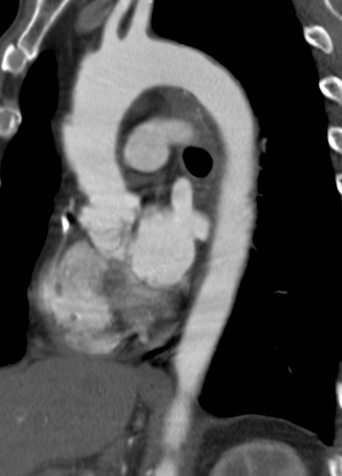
Oblique sagittal (candy-cane) CT angiography reformat of the thoracic aorta.
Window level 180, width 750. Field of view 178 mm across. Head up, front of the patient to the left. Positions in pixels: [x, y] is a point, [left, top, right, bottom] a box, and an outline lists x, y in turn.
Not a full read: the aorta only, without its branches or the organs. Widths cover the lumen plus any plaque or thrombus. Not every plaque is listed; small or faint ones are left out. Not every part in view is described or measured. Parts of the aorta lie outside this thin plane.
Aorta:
Aorta from the ascending part to the descending thoracic part [62, 31, 251, 448]: single lumen, without aneurysm or stenosis, up to about 32 mm wide on this picture. Non-calcified wall material: outline [76, 60, 82, 61, 81, 68, 77, 80, 72, 83, 69, 79, 76, 71, 72, 66]; outline [205, 252, 210, 253, 209, 270, 202, 279]; [241, 270].
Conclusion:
No aneurysm, dissection or stenosis here. Atherosclerosis, with non-calcified plaque or thrombus.